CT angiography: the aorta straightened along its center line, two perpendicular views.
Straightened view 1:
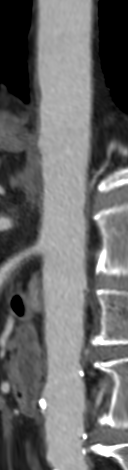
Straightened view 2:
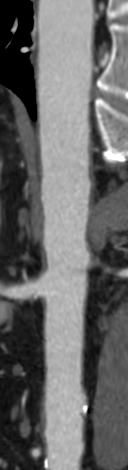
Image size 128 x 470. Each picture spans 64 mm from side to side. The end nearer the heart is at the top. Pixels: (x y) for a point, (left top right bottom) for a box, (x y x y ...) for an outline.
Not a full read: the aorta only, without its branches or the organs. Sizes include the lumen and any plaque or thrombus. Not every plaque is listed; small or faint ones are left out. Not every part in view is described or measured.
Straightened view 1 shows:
Aorta from the descending thoracic part to the abdominal part (34 0 92 469): single lumen, without aneurysm or stenosis, up to about 27 mm wide on this picture. Non-calcified plaque or thrombus: (38 93), about 40 HU. Wall calcification: (42 403); (81 373); (83 451); (84 436).
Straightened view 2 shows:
Aorta from the descending thoracic part to the abdominal part (34 0 93 469): single lumen, without aneurysm or stenosis, up to about 28 mm wide on this picture. Wall calcification: (46 464); (85 409).
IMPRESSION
No aneurysm, dissection or stenosis here. Atherosclerosis, with calcified plaque and non-calcified plaque or thrombus.